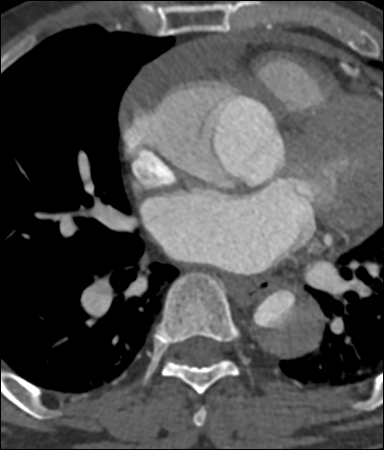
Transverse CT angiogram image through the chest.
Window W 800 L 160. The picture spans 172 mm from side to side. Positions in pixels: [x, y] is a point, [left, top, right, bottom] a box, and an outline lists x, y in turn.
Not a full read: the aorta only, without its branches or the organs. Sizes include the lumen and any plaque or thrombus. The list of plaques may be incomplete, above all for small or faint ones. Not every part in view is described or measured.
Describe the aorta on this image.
Descending aorta outline [279, 291, 309, 297, 318, 306, 323, 317, 323, 332, 318, 343, 310, 351, 299, 356, 278, 356, 270, 353, 255, 336, 254, 315, 258, 306, 268, 296]: dissected, with a true and a false lumen, measuring 32 by 30 mm. True lumen: outline [279, 291, 288, 291, 293, 296, 288, 313, 283, 313, 281, 321, 273, 326, 258, 324, 255, 314, 260, 304, 268, 296], along the right anterior wall, about 330 HU. False lumen: [299, 332], near 80 HU.